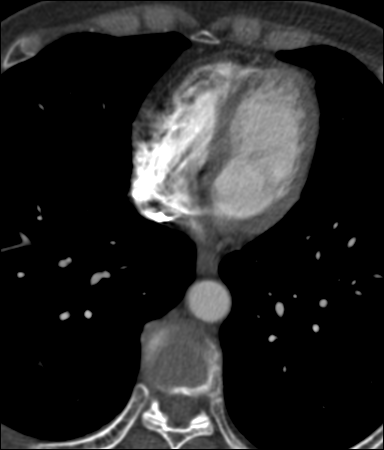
Axial CT angiography image of the chest.
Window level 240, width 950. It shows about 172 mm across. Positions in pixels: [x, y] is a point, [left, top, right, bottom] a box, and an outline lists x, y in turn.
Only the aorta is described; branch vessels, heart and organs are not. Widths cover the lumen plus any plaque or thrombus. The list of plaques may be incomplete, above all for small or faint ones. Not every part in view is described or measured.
Findings:
Descending aorta [189, 281, 228, 320]: not aneurysmal, dissected or narrowed, about 18 mm across. Lumen: near 350 HU.
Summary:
No aneurysm, dissection or stenosis here.